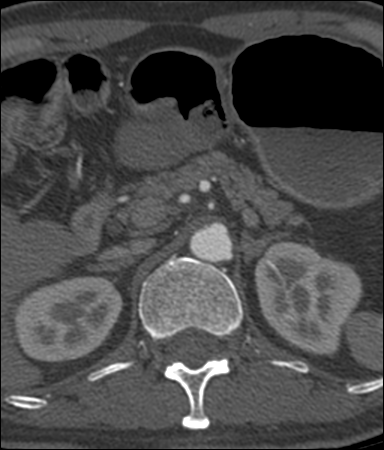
CT angiography of the aorta, axial slice.
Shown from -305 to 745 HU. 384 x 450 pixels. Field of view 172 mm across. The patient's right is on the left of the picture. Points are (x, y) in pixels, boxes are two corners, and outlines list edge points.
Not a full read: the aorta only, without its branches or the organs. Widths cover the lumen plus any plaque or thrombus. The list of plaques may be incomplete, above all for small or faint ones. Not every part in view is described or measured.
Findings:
Aorta outline (213, 224) (220, 224) (225, 228) (225, 234) (230, 242) (230, 255) (227, 258) (202, 258) (192, 249) (192, 237): no aneurysm, dissection or stenosis, 18 x 16 mm. Patent lumen: near 410 HU.
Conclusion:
No aneurysm, dissection or stenosis here.